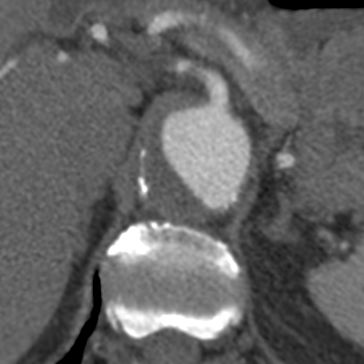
Axial CT angiography image of the aorta.
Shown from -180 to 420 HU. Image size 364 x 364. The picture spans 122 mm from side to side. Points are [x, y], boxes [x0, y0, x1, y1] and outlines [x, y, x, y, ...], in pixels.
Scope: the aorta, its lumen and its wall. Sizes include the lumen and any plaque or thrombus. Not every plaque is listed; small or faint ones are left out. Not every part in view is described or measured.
Findings:
Aorta [138, 106, 248, 221]: aneurysm, 42 x 35 mm. Lumen: [206, 151], along the left anterior wall. Non-calcified wall material: outline [158, 126, 163, 127, 161, 139, 165, 157, 193, 193, 215, 211, 210, 219, 190, 221, 189, 215, 186, 219, 174, 219, 154, 208, 156, 202, 142, 179, 142, 170, 150, 160, 142, 150, 142, 144], along the right posterior wall, about 30 HU.
Impression:
Aneurysm of the aorta. Non-calcified plaque or thrombus.